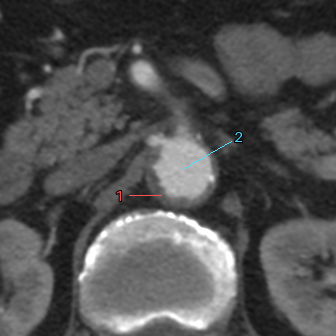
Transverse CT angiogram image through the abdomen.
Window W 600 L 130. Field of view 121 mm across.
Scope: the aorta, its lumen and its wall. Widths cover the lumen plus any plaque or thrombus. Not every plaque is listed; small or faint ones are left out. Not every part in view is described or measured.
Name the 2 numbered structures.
1. Non-calcified plaque or thrombus in the abdominal aorta.
2. Contrast-filled lumen of the abdominal aorta.
Mild dilatation of the abdominal aorta. Non-calcified plaque or thrombus.